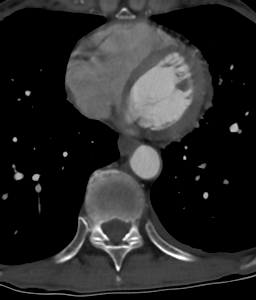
CT angiogram of the chest, axial slice.
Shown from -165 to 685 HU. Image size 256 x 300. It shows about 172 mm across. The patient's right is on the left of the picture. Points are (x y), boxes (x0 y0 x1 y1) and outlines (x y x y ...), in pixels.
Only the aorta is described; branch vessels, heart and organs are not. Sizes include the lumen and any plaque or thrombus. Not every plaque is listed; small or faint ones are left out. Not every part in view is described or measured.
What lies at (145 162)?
Patent lumen of the descending thoracic aorta.
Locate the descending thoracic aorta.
Outline (139 146 148 146 159 152 159 166 157 172 151 177 144 178 138 175 130 164 130 159).
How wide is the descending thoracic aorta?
22 x 20 mm.
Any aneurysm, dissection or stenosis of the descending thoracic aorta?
Single lumen, without aneurysm or stenosis.
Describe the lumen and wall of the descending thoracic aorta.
Patent lumen: about 380 HU.